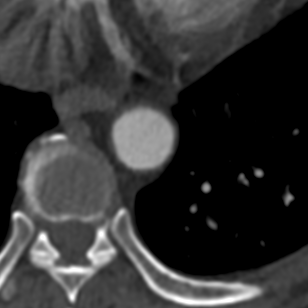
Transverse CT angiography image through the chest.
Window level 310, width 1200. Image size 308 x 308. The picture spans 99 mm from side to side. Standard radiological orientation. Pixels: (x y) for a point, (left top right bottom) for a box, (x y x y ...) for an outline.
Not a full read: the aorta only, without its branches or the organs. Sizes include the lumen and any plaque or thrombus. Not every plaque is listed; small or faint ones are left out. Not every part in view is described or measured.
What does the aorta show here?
Descending aorta (114 107 173 169): no aneurysm, dissection or stenosis, 20 x 19 mm.